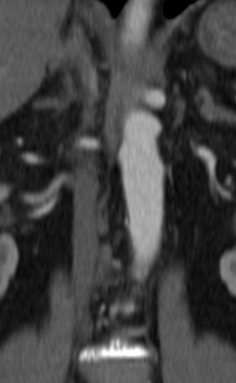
CT angiogram of the abdomen, coronal view.
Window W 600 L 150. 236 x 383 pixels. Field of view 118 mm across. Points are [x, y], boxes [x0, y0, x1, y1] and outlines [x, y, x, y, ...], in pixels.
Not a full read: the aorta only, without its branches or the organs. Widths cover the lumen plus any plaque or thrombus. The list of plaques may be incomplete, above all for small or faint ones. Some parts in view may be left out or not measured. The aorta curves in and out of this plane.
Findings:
Abdominal aorta [121, 111, 162, 262]: single lumen, without aneurysm or stenosis, greatest width here about 20 mm.
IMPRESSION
No aneurysm, dissection or stenosis here.